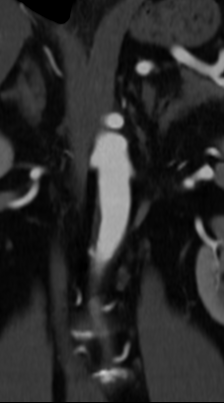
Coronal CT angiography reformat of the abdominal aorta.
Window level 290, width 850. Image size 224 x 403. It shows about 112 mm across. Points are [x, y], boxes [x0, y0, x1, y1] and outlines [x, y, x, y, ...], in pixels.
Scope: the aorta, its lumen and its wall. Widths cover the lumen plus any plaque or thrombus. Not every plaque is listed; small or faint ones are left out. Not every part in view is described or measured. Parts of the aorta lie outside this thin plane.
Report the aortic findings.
Abdominal aorta [92, 134, 130, 260]: not aneurysmal, dissected or narrowed, greatest width here about 16 mm. Non-calcified plaque or thrombus: [99, 216].